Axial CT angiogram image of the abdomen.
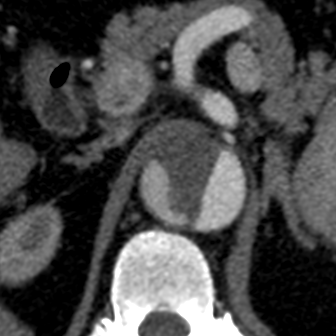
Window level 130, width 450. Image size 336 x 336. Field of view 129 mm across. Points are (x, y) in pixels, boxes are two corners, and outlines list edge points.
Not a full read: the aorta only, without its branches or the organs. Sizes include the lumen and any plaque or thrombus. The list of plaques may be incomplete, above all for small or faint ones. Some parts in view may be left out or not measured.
FINDINGS
Abdominal aorta (141, 138)-(243, 229): dissection, 41 x 35 mm. True lumen: outline (220, 156) (240, 165) (243, 175) (241, 207) (226, 224) (218, 228) (197, 229) (195, 220) (201, 213) (202, 196), along the left wall, near 210 HU. False lumen: outline (152, 161) (163, 170) (168, 180) (165, 194) (168, 212) (163, 217) (147, 203) (143, 194) (146, 186) (143, 184) (143, 175), on the right side, near 160 HU. Non-calcified wall material: outline (176, 138) (205, 140) (219, 151) (201, 196) (200, 213) (194, 220) (194, 229) (168, 226) (169, 223) (182, 225) (187, 220) (184, 214) (175, 214) (169, 208) (168, 175) (154, 160) (149, 159) (156, 148), on the right anterior side.
Impression:
Dissection of the abdominal aorta.